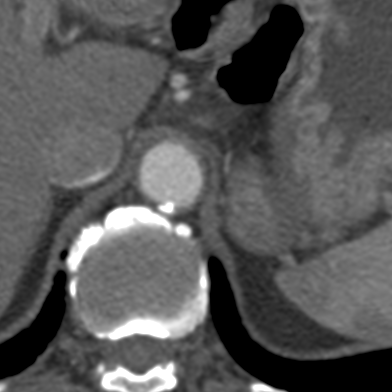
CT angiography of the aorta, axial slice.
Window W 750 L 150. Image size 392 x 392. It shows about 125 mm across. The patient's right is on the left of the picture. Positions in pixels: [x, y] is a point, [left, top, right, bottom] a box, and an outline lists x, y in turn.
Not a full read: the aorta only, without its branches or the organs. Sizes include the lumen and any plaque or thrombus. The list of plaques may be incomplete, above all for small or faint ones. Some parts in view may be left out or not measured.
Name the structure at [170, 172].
Lumen of the aorta.
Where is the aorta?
[140, 142, 204, 213].
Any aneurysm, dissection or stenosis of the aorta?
Single lumen, without aneurysm or stenosis.
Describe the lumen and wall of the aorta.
Lumen: [170, 172], about 270 HU. Calcified plaque: [168, 208], on the posterior side.
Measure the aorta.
23 x 21 mm.